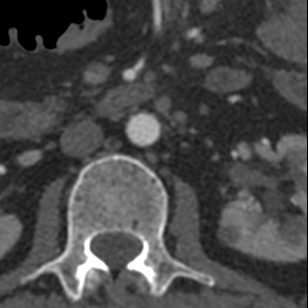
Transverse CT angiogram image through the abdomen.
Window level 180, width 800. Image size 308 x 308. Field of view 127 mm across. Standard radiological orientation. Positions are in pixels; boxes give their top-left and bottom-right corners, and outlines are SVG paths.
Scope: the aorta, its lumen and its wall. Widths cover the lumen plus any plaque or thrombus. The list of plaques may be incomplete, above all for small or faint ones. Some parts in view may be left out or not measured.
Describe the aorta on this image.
Abdominal aorta: x1=129 y1=116 x2=157 y2=143
- finding: single lumen, without aneurysm or stenosis
- size: about 12 mm across